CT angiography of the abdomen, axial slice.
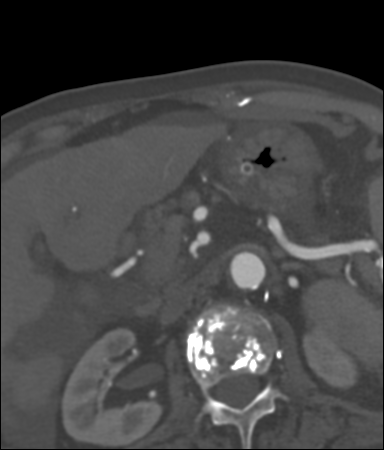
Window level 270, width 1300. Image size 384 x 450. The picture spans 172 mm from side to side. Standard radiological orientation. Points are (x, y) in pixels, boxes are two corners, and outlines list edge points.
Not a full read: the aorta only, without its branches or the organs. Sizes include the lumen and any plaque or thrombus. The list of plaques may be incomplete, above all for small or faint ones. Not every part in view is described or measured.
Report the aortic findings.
Abdominal aorta (230, 252)-(264, 290): not aneurysmal, dissected or narrowed, about 17 mm across.